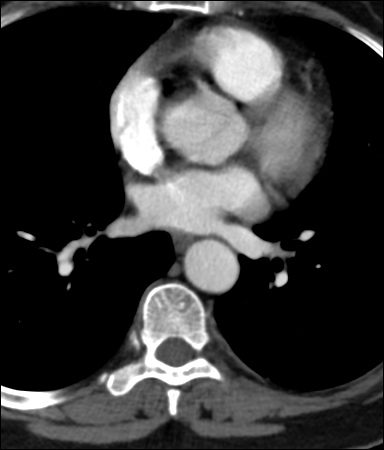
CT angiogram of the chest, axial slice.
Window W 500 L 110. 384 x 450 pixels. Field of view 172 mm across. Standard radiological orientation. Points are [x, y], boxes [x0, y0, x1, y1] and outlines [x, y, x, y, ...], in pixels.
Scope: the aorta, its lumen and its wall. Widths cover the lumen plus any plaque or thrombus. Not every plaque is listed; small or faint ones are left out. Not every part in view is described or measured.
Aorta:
Proximal ascending aorta outline [210, 101, 222, 102, 228, 108, 228, 112, 243, 123, 243, 139, 221, 159, 192, 159, 183, 146, 177, 146, 168, 137, 165, 131, 167, 115, 174, 108, 184, 104, 204, 108]: single lumen, without aneurysm or stenosis, about 26 mm wide, cut at a slant.
Descending aorta outline [204, 240, 213, 240, 225, 246, 236, 261, 234, 280, 222, 290, 202, 288, 188, 275, 186, 257, 189, 249]: no aneurysm, dissection or stenosis, about 23 mm across.
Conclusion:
No aneurysm, dissection or stenosis here.